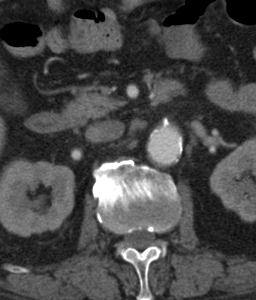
Axial CT angiography image of the abdomen.
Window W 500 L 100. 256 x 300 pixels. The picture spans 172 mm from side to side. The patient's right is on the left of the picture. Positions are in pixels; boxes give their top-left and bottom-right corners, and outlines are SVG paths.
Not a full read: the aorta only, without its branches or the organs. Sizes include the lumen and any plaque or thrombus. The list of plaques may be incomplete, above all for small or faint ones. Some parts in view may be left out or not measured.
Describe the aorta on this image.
Abdominal aorta: x1=147 y1=121 x2=183 y2=166
- finding: not aneurysmal, dissected or narrowed
- size: short axis about 25 mm (oblique cut)
- patent lumen: (x=164, y=146), near 200 HU
- wall calcification: (x=166, y=122), on the anterior side; (x=180, y=144), on the left side